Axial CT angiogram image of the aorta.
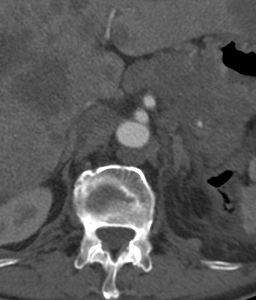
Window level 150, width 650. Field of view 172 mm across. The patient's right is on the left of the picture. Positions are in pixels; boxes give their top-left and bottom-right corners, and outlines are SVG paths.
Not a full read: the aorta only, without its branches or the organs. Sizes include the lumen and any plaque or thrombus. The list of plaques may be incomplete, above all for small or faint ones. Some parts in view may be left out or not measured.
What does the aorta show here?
Aorta: x1=118 y1=123 x2=147 y2=146
- finding: single lumen, without aneurysm or stenosis
- size: short axis about 16 mm (oblique cut)
- lumen: near 240 HU